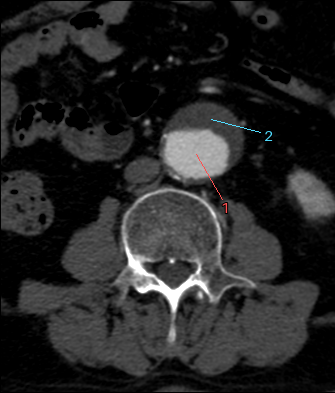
CT angiogram of the abdomen, axial slice.
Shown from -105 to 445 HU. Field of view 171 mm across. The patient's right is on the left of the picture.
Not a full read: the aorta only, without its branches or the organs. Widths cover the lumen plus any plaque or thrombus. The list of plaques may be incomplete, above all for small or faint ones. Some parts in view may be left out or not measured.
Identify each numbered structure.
1. Contrast-filled lumen of the abdominal aorta.
2. Non-calcified wall material in the abdominal aorta.
Aneurysm of the abdominal aorta. Non-calcified plaque or thrombus.